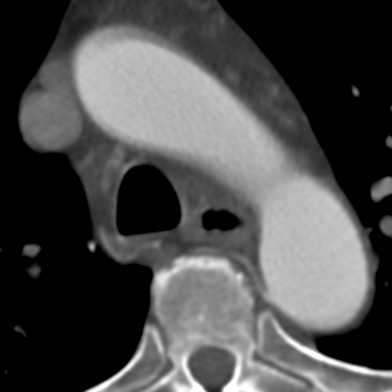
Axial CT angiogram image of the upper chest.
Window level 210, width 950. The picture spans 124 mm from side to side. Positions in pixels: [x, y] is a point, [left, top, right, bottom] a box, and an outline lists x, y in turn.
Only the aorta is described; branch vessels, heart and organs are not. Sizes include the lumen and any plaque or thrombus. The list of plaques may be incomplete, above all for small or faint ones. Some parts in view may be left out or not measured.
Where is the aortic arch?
Outline [89, 41, 141, 41, 183, 58, 211, 77, 264, 130, 289, 175, 310, 179, 338, 202, 355, 230, 366, 271, 362, 300, 349, 318, 336, 324, 299, 320, 269, 296, 261, 267, 263, 209, 259, 192, 243, 174, 189, 150, 124, 136, 93, 116, 76, 80, 76, 57].
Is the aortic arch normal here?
No aneurysm, dissection or stenosis.
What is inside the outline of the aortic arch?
Patent lumen: about 420 HU.
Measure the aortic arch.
Cut lengthwise, about 31 mm wide.